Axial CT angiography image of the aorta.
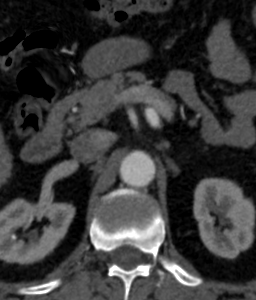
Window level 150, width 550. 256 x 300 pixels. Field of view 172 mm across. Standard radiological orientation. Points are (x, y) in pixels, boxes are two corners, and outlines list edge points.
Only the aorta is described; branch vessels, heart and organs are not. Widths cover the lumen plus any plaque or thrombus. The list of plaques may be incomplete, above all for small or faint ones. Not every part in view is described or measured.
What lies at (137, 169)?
Contrast-filled lumen of the aorta.
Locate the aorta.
(122, 152)-(153, 184).
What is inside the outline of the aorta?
Contrast-filled lumen: about 240 HU.
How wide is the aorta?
Measuring 22 by 21 mm.
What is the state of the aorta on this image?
Single lumen, without aneurysm or stenosis.